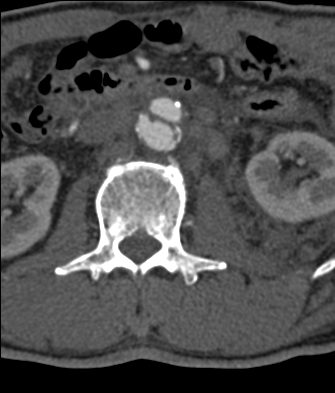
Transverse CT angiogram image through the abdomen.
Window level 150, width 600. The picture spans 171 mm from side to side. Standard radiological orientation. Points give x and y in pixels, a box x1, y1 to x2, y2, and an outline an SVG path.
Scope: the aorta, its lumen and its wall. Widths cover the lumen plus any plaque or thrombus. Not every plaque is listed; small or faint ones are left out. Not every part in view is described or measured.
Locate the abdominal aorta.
x1=134 y1=98 x2=189 y2=151.
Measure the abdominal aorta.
28 x 28 mm.
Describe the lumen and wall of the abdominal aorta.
True lumen: (x=164, y=108), on the anterior side. False lumen: outline M141 116L146 117L152 123L160 122L168 126L173 132L172 139L176 142L175 145L169 150L164 148L158 150L150 146L143 137L139 136L138 123Z, on the right posterior side, near 250 HU. Non-calcified wall material: outline M148 105L153 114L173 122V125L170 127L160 121H150L143 113Z, on the right anterior side; outline M182 108L189 118V134L185 142L176 148V143L181 138V127L177 122L181 117Z, along the left wall. Calcified plaque: (x=177, y=104), on the left anterior side.
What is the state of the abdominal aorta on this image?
Dissection.